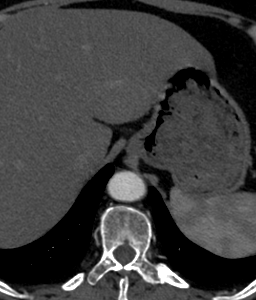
Axial CT angiogram image of the aorta.
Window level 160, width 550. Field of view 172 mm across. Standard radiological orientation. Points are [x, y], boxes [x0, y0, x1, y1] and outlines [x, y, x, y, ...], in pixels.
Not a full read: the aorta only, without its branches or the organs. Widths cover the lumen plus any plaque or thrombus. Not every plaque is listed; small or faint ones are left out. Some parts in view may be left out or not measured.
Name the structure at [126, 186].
Lumen of the aorta.
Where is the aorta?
[108, 171, 144, 200].
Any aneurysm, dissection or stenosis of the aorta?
Single lumen, without aneurysm or stenosis.
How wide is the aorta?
25 x 20 mm.
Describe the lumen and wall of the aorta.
Lumen: near 260 HU.